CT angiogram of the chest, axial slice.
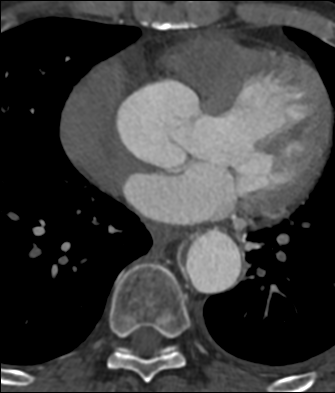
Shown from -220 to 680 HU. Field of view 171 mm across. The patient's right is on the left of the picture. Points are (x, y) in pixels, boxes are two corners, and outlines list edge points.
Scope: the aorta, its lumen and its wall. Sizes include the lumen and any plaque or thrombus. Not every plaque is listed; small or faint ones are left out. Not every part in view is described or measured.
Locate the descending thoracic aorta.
(178, 229)-(240, 292).
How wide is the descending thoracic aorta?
32 x 31 mm.
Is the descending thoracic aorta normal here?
Dissection, with two lumens.
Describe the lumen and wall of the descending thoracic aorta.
True lumen: (187, 272), on the right posterior side, near 280 HU. False lumen: (214, 262), near 390 HU.